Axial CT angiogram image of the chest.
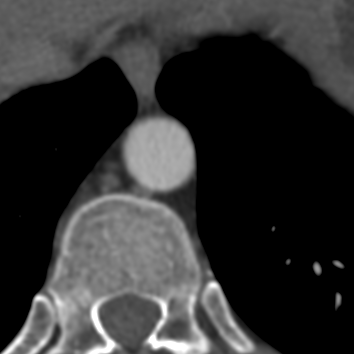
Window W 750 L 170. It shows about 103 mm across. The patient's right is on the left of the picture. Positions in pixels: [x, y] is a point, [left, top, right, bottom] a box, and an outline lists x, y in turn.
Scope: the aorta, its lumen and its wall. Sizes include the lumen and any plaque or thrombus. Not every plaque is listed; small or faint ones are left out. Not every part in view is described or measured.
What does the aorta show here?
Descending thoracic aorta outline [146, 122, 174, 124, 186, 134, 191, 146, 191, 168, 169, 188, 144, 185, 127, 162, 130, 136]: unremarkable, diameter about 20 mm. Patent lumen: about 290 HU.